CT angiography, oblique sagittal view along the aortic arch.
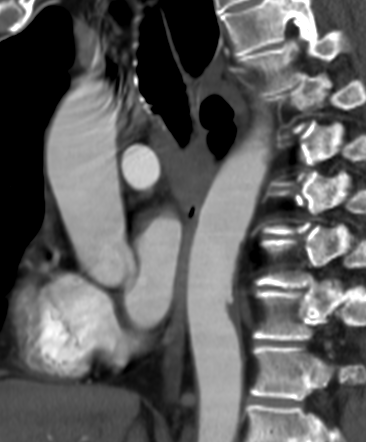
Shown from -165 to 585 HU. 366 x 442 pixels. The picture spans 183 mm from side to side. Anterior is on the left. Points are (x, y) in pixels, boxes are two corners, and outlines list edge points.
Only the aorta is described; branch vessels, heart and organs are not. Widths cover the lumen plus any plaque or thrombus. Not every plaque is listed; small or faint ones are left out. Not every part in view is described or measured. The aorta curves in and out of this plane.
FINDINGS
Ascending aorta (48, 78)-(134, 267): no aneurysm, dissection or stenosis, greatest width here about 34 mm.
Aorta from the descending thoracic part to the diaphragm outline (258, 131) (273, 160) (259, 183) (239, 241) (243, 244) (237, 246) (233, 261) (236, 282) (230, 291) (238, 311) (244, 363) (237, 422) (231, 441) (199, 441) (201, 392) (192, 371) (185, 324) (189, 256) (207, 188) (224, 161) (233, 151) (247, 148): no aneurysm, dissection or stenosis, up to about 26 mm wide on this picture. Non-calcified wall material: outline (232, 301) (238, 311) (239, 337) (236, 335) (225, 307); outline (268, 152) (273, 157) (270, 167) (266, 167) (264, 163).
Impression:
No aneurysm, dissection or stenosis here. Non-calcified plaque or thrombus.